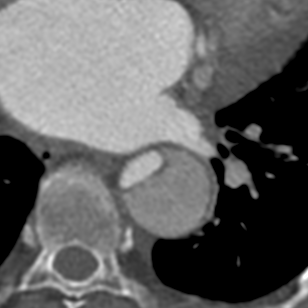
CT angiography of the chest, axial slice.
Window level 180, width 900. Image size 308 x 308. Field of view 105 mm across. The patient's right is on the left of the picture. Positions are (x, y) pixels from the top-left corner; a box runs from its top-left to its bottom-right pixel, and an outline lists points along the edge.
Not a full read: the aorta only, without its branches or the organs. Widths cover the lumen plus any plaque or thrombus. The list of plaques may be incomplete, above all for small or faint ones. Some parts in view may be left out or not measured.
FINDINGS
Descending aorta (120, 150)-(207, 235): dissection, with two lumens, about 30 mm across. True lumen: (141, 168), along the right anterior wall. False lumen: (171, 202), about 190 HU.
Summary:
Dissection of the descending aorta.